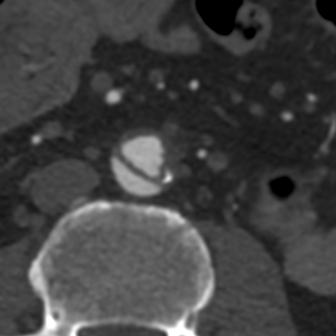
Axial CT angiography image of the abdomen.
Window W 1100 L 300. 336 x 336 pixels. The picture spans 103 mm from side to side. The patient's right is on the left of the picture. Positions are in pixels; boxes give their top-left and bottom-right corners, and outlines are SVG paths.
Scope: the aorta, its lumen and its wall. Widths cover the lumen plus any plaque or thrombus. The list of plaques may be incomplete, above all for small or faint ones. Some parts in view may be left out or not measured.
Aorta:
Abdominal aorta outline M139 135H155L160 140L164 161L171 170V179L153 195L129 193L113 173V159L129 139Z: dissected, with a true and a false lumen, 19 x 17 mm. True lumen: (x=145, y=153), along the anterior wall, about 480 HU. False lumen: outline M116 166L138 183L159 185L160 190L153 195H139L135 188L129 193L115 179Z, on the right posterior side, near 440 HU. Wall calcification: (x=168, y=178), on the left posterior side.
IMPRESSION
Dissection of the abdominal aorta. Calcified plaque.